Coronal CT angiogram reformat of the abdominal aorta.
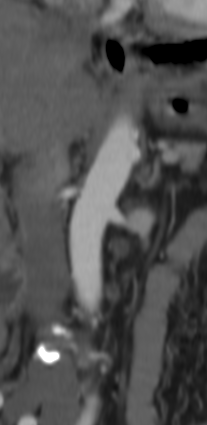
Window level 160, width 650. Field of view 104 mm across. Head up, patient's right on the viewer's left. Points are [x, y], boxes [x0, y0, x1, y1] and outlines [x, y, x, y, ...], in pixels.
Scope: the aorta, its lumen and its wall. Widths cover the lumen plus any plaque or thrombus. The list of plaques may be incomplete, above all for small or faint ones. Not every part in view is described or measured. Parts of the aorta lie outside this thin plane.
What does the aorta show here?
Abdominal aorta outline [118, 121, 128, 121, 137, 134, 134, 138, 134, 145, 138, 148, 139, 155, 130, 163, 123, 185, 114, 199, 114, 209, 101, 230, 98, 251, 98, 295, 92, 305, 87, 305, 80, 295, 73, 274, 72, 218, 76, 203, 81, 197, 81, 191, 100, 149]: not aneurysmal, dissected or narrowed, cut off-center by this plane.